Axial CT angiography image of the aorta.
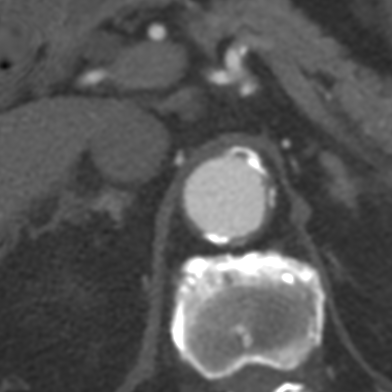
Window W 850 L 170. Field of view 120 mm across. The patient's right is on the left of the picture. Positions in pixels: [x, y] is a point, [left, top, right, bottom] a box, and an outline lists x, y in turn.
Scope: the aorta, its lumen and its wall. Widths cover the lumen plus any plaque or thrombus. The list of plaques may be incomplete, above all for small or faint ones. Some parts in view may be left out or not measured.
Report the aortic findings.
Aorta: outline [229, 147, 247, 147, 261, 158, 274, 182, 276, 207, 267, 227, 256, 238, 237, 246, 218, 246, 199, 238, 188, 227, 179, 207, 179, 189, 188, 169, 199, 158]
- finding: mild dilatation
- size: about 30 mm across
- patent lumen: outline [225, 156, 241, 158, 263, 178, 261, 185, 266, 199, 261, 222, 240, 238, 199, 227, 185, 206, 185, 187, 190, 175, 206, 162]
- non-calcified plaque or thrombus: [266, 218], on the left posterior side
- calcified plaque: [214, 238], on the posterior side; [254, 163], on the left anterior side